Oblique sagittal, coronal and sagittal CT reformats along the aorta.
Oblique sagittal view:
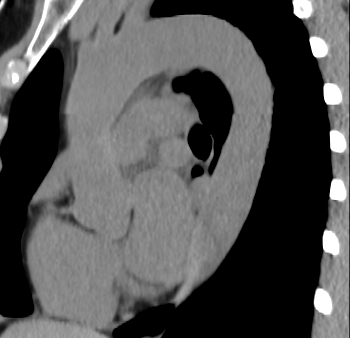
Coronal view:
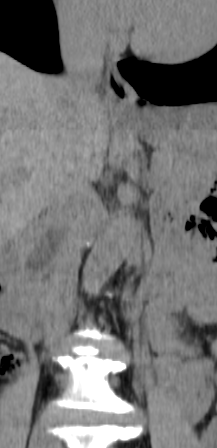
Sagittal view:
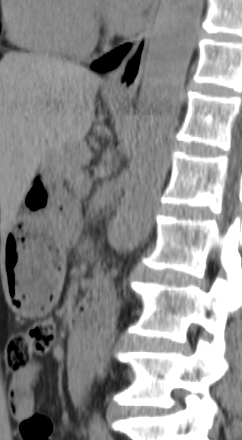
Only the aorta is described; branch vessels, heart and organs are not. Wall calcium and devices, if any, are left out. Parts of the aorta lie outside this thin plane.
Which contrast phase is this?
No intravenous contrast. The aortic blood measures about 50 HU.
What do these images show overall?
No significant aortic disease.